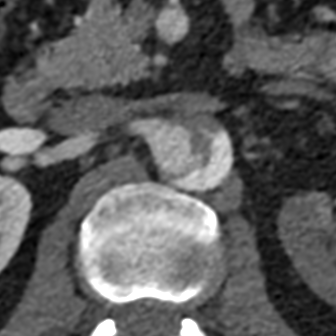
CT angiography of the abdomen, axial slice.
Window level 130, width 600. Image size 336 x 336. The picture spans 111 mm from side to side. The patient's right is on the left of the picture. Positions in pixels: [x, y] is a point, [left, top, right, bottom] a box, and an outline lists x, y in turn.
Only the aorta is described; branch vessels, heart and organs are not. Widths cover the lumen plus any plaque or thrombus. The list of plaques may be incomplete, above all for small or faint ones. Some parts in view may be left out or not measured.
Findings:
Abdominal aorta [152, 113, 231, 190]: dissected, with a true and a false lumen, diameter about 26 mm. True lumen: outline [161, 124, 171, 128, 180, 126, 188, 132, 190, 158, 180, 161, 186, 163, 183, 171, 167, 171, 157, 161, 152, 139], on the right side, near 210 HU. False lumen: outline [220, 130, 227, 134, 231, 147, 227, 175, 216, 186, 204, 190, 178, 186, 175, 181, 191, 169, 194, 158, 201, 166, 207, 165, 211, 135], along the left posterior wall, about 290 HU. Non-calcified plaque or thrombus: outline [186, 113, 205, 113, 221, 124, 216, 133, 206, 134, 210, 138, 206, 164, 201, 163, 200, 153, 191, 154, 189, 132, 174, 124], on the anterior side, about 70 HU.
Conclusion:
Dissection of the abdominal aorta.